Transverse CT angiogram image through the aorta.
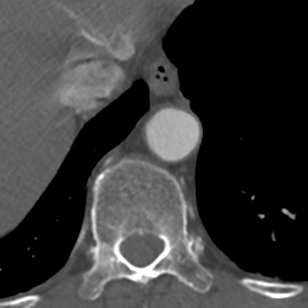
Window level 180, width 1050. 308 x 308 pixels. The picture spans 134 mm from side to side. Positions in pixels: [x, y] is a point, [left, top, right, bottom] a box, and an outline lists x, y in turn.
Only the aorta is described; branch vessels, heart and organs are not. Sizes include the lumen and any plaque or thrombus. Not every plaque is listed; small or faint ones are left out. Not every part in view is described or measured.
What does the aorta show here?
Aorta [148, 110, 198, 159]: unremarkable, 22 x 21 mm. Contrast-filled lumen: near 360 HU.